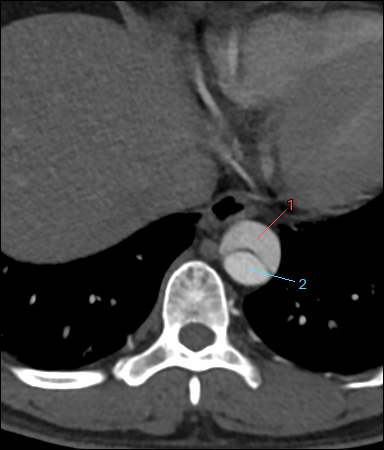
CT angiography of the chest, axial slice.
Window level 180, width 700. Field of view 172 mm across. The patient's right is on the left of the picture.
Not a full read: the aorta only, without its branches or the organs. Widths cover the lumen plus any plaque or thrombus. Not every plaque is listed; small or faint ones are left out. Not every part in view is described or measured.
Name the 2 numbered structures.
1. False lumen of the descending thoracic aorta.
2. True lumen of the descending thoracic aorta.
Dissection of the descending thoracic aorta.